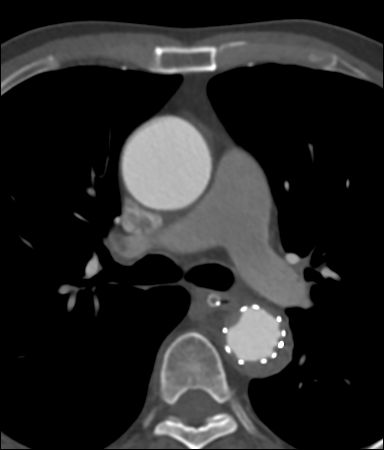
CT angiography of the chest, axial slice.
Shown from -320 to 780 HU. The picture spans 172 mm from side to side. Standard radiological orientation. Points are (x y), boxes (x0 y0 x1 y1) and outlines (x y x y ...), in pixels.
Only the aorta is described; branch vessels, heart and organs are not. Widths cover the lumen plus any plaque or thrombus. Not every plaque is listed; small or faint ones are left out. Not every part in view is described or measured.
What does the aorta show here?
Ascending aorta: (122 116 210 210)
- finding: mild dilatation
- size: 43 x 40 mm
Descending thoracic aorta: (222 305 291 375)
- finding: dissected, with a true and a false lumen
- size: measuring 33 by 31 mm
- true lumen: outline (248 308 257 312 263 308 275 317 279 324 275 332 279 333 280 338 272 341 275 347 267 356 261 356 255 362 234 354 231 345 227 344 225 339 225 336 231 335 228 332 229 327)
- false lumen: outline (236 310 239 310 237 320 230 326 225 326 225 321), on the right anterior side; outline (282 321 285 321 290 329 291 352 280 369 268 375 249 375 231 363 228 354 236 356 241 365 246 362 260 362 264 365 267 357 273 359 276 356 275 348 281 351 284 348 283 337 286 331 281 329), along the left posterior wall
Bright stent struts ring the lumen.
The ascending aorta is spared here and on the rest of the scan: Stanford type B.